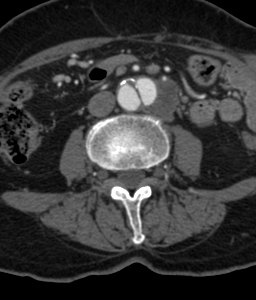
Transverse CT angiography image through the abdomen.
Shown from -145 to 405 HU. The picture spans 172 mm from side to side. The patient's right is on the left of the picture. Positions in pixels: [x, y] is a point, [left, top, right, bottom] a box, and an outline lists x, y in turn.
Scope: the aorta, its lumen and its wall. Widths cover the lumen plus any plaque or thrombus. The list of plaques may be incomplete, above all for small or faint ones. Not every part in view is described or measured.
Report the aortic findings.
Abdominal aorta: [118, 77, 156, 110]
- finding: dissection
- size: 27 x 23 mm
- true lumen: [147, 90], along the left wall, near 290 HU
- false lumen: outline [126, 83, 132, 87, 136, 93, 136, 109, 134, 110, 124, 108, 118, 101, 118, 91, 121, 85], on the right posterior side, near 280 HU
- non-calcified plaque or thrombus: [130, 82], on the right anterior side; [142, 106], on the posterior side